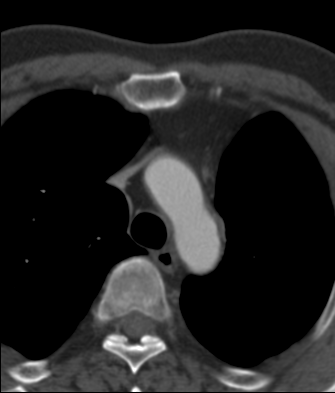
Transverse CT angiogram image through the upper chest.
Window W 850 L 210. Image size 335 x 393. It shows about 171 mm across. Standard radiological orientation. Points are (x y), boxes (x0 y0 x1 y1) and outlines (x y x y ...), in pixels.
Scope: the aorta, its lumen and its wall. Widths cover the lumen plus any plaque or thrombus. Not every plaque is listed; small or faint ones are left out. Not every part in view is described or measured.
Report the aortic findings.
Aortic arch: outline (157 157 172 157 182 162 194 174 198 182 203 203 214 220 219 237 218 257 209 270 191 270 182 260 176 247 172 222 156 202 144 180 144 173 148 165)
- finding: not aneurysmal, dissected or narrowed
- size: seen along its length, about 23 mm in width